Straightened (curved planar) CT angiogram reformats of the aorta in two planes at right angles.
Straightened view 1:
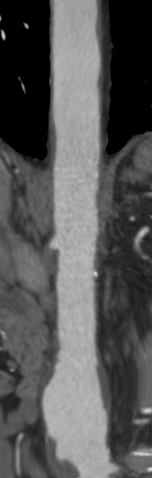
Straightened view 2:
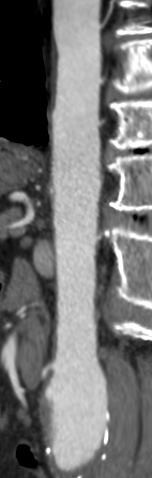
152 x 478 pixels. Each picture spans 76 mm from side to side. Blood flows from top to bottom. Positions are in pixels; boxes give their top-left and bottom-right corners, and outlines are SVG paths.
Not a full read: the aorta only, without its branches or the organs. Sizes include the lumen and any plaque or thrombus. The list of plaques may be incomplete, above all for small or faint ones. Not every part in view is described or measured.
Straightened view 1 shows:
Aorta from the descending thoracic part to the abdominal part x1=50 y1=0 x2=102 y2=359: single lumen, without aneurysm or stenosis, up to about 24 mm wide on this picture. Non-calcified wall material: outline M51 125L54 126L56 132L54 154L50 152Z; outline M97 15L100 16L101 37L99 39L95 32Z.
Abdominal aorta x1=41 y1=348 x2=117 y2=477: aneurysmal, greatest width here about 32 mm. Non-calcified wall material: outline M52 366L54 367L52 377L45 385L42 381Z; outline M48 436L56 442L55 450L58 459L69 460L75 466L78 477L74 475L72 477L57 476L56 470L48 460V453L45 451Z; outline M99 369L107 380L109 399L107 410L103 407L97 374Z.
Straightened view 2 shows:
Aorta from the descending thoracic part to the abdominal part x1=50 y1=0 x2=101 y2=355: single lumen, without aneurysm or stenosis, greatest width here about 24 mm. Non-calcified wall material: (x=55, y=65).
Abdominal aorta x1=39 y1=352 x2=110 y2=477: aneurysm, greatest width here about 33 mm. Patent lumen: (x=78, y=404). Non-calcified wall material: (x=46, y=411); (x=88, y=469). Calcified plaque: (x=48, y=450); (x=103, y=457); (x=106, y=438).
Conclusion:
Aneurysm of the abdominal aorta. Calcified plaque and non-calcified plaque or thrombus.